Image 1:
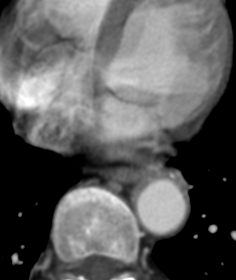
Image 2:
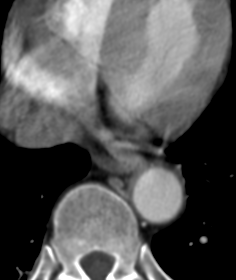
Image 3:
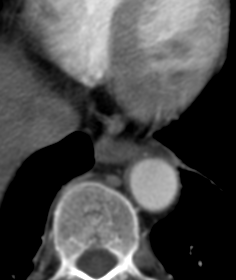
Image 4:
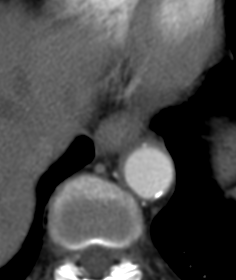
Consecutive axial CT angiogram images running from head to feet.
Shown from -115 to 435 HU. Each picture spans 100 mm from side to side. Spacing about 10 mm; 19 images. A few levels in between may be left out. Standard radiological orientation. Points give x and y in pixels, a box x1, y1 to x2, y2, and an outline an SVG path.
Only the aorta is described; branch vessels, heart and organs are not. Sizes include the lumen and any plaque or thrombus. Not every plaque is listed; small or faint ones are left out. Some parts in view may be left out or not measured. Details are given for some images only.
Image 3. Aorta x1=130 y1=160 x2=176 y2=209: no aneurysm, dissection or stenosis, diameter about 21 mm.
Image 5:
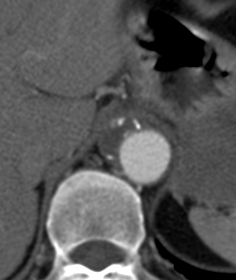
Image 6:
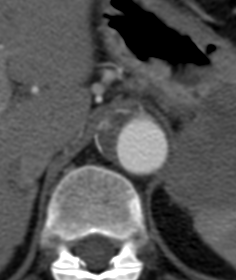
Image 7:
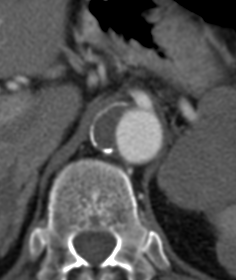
Image 6. Aorta x1=92 y1=106 x2=167 y2=173: dissection, short axis about 25 mm (oblique cut). True lumen: (x=141, y=147), on the left posterior side. Non-calcified plaque or thrombus: (x=108, y=136), on the right anterior side.
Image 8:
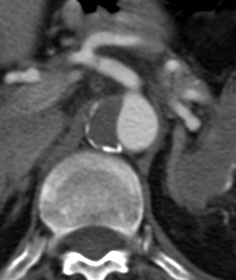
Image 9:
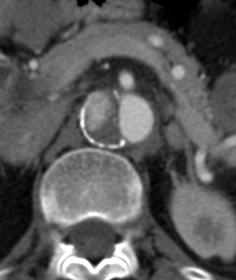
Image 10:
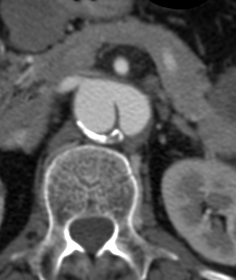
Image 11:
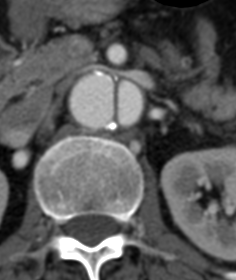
Image 9. Abdominal aorta x1=79 y1=87 x2=152 y2=146: dissection, measuring 32 by 25 mm. True lumen: (x=135, y=119), on the left side. False lumen: (x=97, y=107), on the right anterior side, about 210 HU. Non-calcified plaque or thrombus: (x=107, y=132), on the right posterior side; (x=115, y=104), on the anterior side.
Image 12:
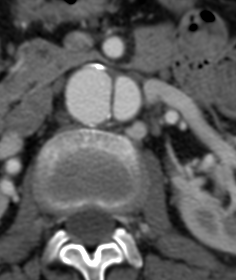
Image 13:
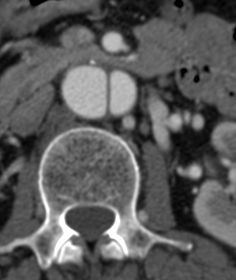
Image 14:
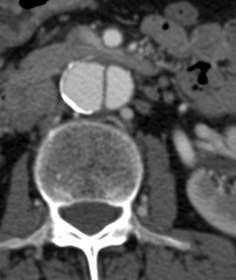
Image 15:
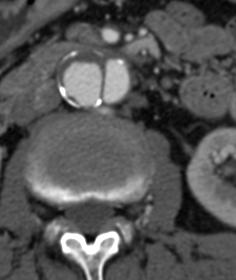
Image 14. Abdominal aorta x1=59 y1=56 x2=132 y2=113: dissection, with two lumens, measuring 32 by 24 mm. True lumen: (x=120, y=86), on the left side. False lumen: (x=84, y=83), on the right side, about 270 HU. Calcified plaque: (x=68, y=101), along the right wall.
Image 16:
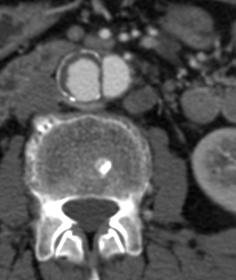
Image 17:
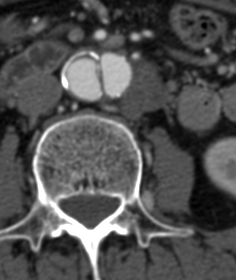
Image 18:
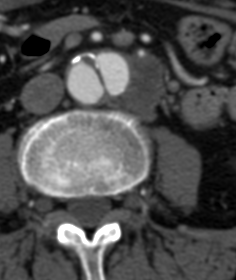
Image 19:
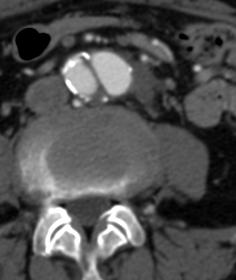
Image 19. Abdominal aorta x1=63 y1=51 x2=132 y2=103: dissected, with a true and a false lumen, about 22 mm wide, cut at a slant. True lumen: (x=112, y=72), on the left side. False lumen: (x=83, y=78), on the right side, near 280 HU. Non-calcified plaque or thrombus: (x=87, y=63), on the right anterior side; (x=96, y=97), on the posterior side. Calcified plaque: (x=68, y=83), along the right wall.
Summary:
Dissection of the aorta, seen from images 5 to 19, widest on image 10 (short axis about 27 mm). Calcified plaque.